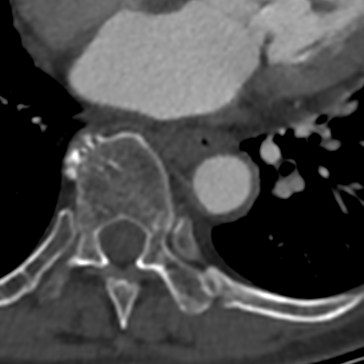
Transverse CT angiography image through the chest.
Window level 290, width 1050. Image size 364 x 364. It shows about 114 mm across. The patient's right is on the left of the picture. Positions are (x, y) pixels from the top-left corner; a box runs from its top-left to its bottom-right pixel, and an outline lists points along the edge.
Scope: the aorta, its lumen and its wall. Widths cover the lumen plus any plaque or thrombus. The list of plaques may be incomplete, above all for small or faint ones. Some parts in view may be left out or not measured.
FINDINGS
Descending aorta (193, 155)-(252, 214): not aneurysmal, dissected or narrowed, about 19 mm across.
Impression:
No aneurysm, dissection or stenosis here.